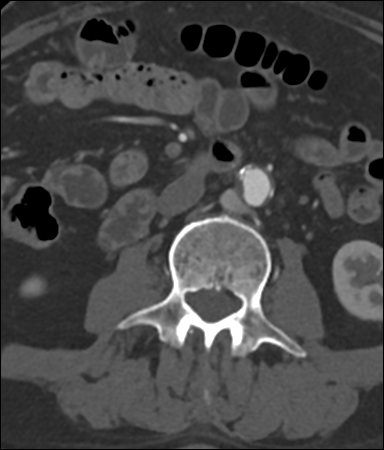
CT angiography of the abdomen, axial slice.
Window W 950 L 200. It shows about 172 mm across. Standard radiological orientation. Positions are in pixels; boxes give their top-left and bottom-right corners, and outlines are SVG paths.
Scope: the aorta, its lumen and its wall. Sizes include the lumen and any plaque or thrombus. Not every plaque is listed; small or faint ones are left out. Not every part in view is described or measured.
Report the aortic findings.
Abdominal aorta: x1=237 y1=168 x2=269 y2=204
- finding: no aneurysm, dissection or stenosis
- size: 17 x 14 mm
- contrast-filled lumen: outline M255 169L260 170L269 183V191L259 204L249 203L245 199L243 182L245 176Z
- non-calcified plaque or thrombus: (x=240, y=187), along the right wall, about 30 HU